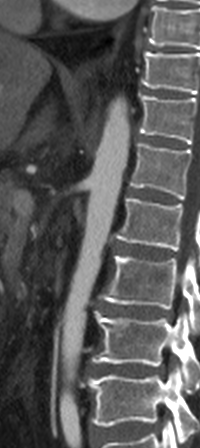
Sagittal CT angiogram reformat of the abdominal aorta.
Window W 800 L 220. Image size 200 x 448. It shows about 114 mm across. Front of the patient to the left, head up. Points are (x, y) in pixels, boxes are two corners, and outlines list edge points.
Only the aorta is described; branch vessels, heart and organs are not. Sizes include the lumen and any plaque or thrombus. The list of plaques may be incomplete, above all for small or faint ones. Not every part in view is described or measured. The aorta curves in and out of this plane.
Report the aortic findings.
Aorta from the diaphragm to the abdominal part outline (116, 100) (124, 102) (126, 107) (126, 164) (121, 173) (107, 239) (100, 251) (100, 265) (90, 287) (88, 301) (82, 309) (85, 319) (74, 375) (67, 376) (62, 350) (63, 320) (85, 238) (91, 194) (89, 177) (94, 169) (96, 151) (102, 141) (110, 109): not aneurysmal, dissected or narrowed, greatest width here about 18 mm.